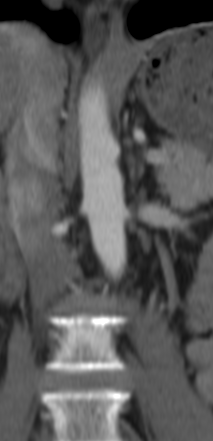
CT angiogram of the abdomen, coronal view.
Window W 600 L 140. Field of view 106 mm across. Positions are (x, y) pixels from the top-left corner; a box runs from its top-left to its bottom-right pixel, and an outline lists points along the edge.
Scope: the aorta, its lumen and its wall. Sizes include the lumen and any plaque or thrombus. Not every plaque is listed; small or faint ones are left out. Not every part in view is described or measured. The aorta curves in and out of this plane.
Aorta:
Abdominal aorta outline (91, 91) (101, 92) (108, 130) (119, 148) (115, 166) (119, 173) (121, 198) (127, 214) (122, 220) (124, 259) (121, 269) (117, 271) (107, 269) (95, 246) (89, 216) (82, 209) (84, 178) (81, 160) (83, 142) (81, 103) (83, 97): unremarkable, greatest width here about 19 mm.
Impression:
Normal aorta here.